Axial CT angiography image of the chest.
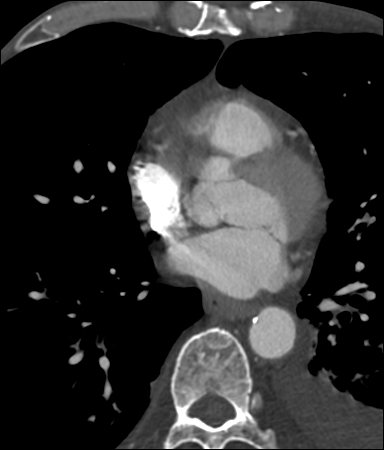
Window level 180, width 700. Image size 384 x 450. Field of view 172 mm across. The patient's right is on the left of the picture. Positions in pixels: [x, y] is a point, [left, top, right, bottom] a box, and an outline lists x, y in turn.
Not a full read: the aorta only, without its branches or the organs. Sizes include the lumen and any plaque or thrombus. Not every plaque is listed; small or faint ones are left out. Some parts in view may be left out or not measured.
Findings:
Descending thoracic aorta [246, 306, 297, 357]: single lumen, without aneurysm or stenosis, about 24 mm across.
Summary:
No aneurysm, dissection or stenosis here.